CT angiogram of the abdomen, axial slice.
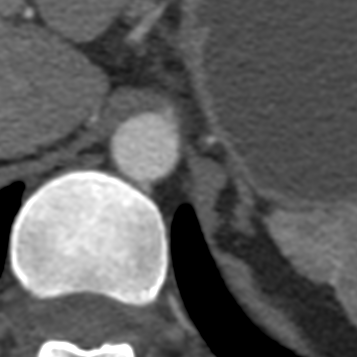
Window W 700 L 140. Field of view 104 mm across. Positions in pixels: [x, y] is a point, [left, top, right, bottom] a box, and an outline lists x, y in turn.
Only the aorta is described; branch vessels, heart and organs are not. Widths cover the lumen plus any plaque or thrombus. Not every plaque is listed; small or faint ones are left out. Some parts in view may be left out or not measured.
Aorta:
Abdominal aorta [114, 115, 175, 178]: unremarkable, 19 x 18 mm.
Summary:
Normal aorta here.